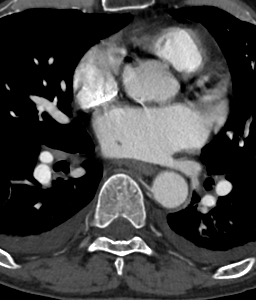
Axial CT angiogram image of the chest.
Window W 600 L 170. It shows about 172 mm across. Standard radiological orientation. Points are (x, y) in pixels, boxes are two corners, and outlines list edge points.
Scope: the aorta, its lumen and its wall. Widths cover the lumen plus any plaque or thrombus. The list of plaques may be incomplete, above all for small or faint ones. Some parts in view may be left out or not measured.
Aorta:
Descending aorta outline (164, 172) (173, 172) (177, 174) (186, 184) (186, 196) (178, 205) (165, 206) (154, 196) (152, 191) (154, 181): no aneurysm, dissection or stenosis, about 24 mm across. Lumen: about 290 HU.
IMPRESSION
No aneurysm, dissection or stenosis here.